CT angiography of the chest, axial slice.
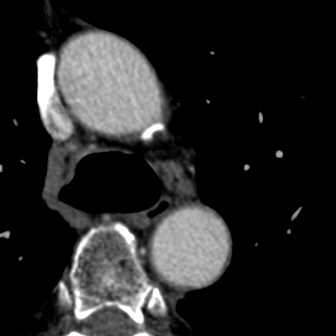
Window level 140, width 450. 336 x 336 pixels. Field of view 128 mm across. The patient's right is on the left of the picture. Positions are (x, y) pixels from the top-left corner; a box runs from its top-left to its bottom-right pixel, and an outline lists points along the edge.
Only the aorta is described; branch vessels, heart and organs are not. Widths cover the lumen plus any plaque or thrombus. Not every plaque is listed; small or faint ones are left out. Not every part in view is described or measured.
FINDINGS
Ascending aorta outline (89, 33) (115, 37) (128, 44) (145, 61) (154, 77) (159, 96) (159, 128) (152, 135) (143, 135) (138, 130) (104, 132) (91, 127) (67, 102) (59, 83) (60, 56) (73, 40): single lumen, without dissection or stenosis; this cut does not show the true width, about 33 mm wide, cut at a slant. Wall calcification: (156, 127), on the left posterior side.
Descending aorta outline (185, 208) (210, 212) (224, 226) (226, 233) (226, 256) (219, 272) (206, 283) (179, 284) (169, 281) (153, 261) (153, 238) (158, 227) (167, 217): no aneurysm, dissection or stenosis, measuring 30 by 29 mm.
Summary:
No dissection or stenosis here. Atherosclerosis, with aortic wall calcification.